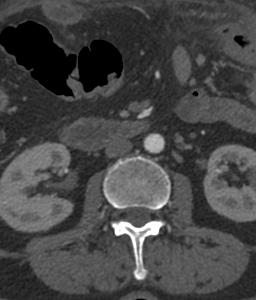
Transverse CT angiogram image through the abdomen.
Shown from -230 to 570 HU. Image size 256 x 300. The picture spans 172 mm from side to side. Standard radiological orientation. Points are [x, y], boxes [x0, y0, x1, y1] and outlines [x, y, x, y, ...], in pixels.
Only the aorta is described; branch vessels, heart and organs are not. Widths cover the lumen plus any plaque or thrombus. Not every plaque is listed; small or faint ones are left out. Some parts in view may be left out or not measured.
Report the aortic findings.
[{"segment": "abdominal aorta", "location": "[145, 135, 162, 151]", "finding": "single lumen, without aneurysm or stenosis", "size": "diameter about 12 mm"}]